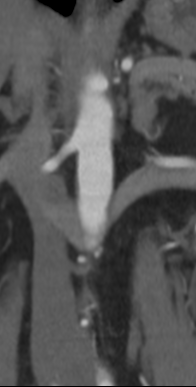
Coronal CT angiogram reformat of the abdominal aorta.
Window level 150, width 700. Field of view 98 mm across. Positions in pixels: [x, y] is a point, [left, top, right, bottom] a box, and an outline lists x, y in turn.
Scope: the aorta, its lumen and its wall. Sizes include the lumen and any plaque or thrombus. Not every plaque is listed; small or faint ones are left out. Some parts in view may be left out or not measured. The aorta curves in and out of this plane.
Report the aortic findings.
Abdominal aorta [74, 73, 112, 250]: single lumen, without aneurysm or stenosis, cut off-center by this plane.